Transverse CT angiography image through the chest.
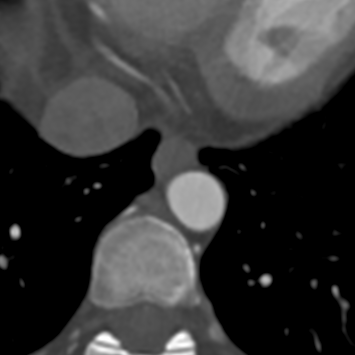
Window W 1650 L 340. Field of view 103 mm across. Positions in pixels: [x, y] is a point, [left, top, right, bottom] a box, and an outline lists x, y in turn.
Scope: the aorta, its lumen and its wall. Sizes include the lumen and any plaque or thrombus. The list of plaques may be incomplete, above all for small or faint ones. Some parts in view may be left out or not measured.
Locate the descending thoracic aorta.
[168, 173, 222, 229].
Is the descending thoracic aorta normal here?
Normal.
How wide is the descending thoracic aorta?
About 17 mm across.
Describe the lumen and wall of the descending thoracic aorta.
Lumen: about 590 HU.